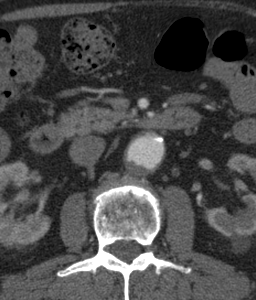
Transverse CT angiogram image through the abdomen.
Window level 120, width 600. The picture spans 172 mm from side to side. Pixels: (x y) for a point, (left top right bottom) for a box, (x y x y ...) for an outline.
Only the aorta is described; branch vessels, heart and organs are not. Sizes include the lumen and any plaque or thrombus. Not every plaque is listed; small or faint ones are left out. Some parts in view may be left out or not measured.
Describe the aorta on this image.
Abdominal aorta (124 134 163 174): no dissection or stenosis seen; the true width is hard to judge on this cut, short axis about 23 mm (oblique cut). Patent lumen: outline (146 134 150 134 152 140 159 143 160 146 163 145 161 158 151 169 136 164 132 160 127 160 127 152 131 143), near 230 HU. Non-calcified plaque or thrombus: outline (125 153 127 161 132 161 136 165 142 166 150 171 144 174 138 174 131 171 125 163), on the right posterior side, about 40 HU. Wall calcification: (160 139), along the left anterior wall.